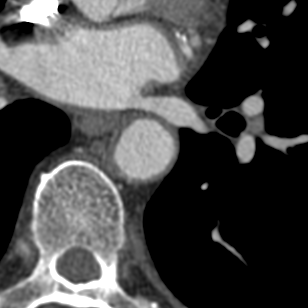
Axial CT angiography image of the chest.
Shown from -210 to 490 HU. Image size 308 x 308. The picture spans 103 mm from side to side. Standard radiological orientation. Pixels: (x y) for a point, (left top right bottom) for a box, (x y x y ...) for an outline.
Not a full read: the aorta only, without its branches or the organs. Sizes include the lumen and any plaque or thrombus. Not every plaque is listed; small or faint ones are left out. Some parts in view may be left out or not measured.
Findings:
Descending thoracic aorta outline (135 121 154 121 173 140 171 159 160 172 146 178 130 178 115 159 121 135): no aneurysm, dissection or stenosis, measuring 20 by 18 mm.
Conclusion:
No aneurysm, dissection or stenosis here.